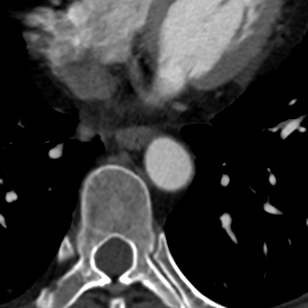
Transverse CT angiography image through the chest.
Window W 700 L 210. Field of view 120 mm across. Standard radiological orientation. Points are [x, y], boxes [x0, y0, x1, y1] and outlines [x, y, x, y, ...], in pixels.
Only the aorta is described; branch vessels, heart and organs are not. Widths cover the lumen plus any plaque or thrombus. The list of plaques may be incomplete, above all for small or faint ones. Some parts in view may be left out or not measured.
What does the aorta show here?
Descending aorta [144, 137, 193, 189]: not aneurysmal, dissected or narrowed, 22 x 18 mm.